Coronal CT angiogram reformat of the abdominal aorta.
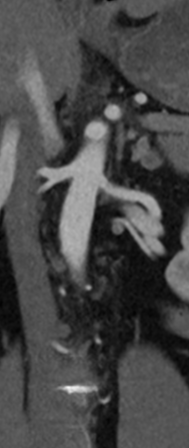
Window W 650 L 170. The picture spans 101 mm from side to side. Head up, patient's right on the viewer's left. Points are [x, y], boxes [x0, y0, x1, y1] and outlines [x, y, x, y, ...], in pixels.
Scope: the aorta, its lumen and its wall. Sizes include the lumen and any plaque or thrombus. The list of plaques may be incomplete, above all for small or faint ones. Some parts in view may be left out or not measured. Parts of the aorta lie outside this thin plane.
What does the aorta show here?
Abdominal aorta outline [92, 123, 101, 123, 106, 128, 102, 138, 101, 173, 107, 186, 100, 186, 96, 189, 83, 259, 80, 266, 75, 267, 63, 250, 62, 245, 61, 220, 74, 179, 65, 174, 65, 168, 78, 158, 88, 144, 92, 143, 92, 139, 86, 134, 87, 127]: single lumen, without aneurysm or stenosis, greatest width here about 16 mm.